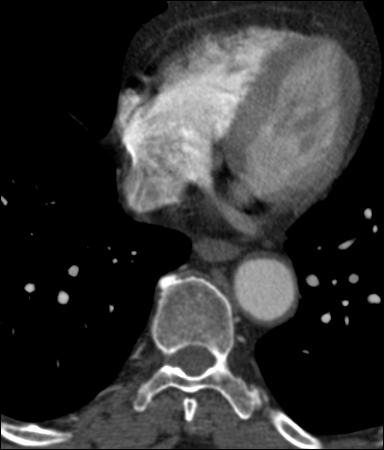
Axial CT angiogram image of the chest.
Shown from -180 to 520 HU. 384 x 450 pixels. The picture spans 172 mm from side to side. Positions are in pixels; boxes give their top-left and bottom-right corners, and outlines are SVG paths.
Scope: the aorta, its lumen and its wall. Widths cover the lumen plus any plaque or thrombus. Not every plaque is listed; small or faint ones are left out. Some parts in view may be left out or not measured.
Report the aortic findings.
Descending aorta outline M258 258L281 263L290 272L293 282L291 304L281 315L270 320L256 318L246 311L239 304L234 288L239 267L246 261Z: not aneurysmal, dissected or narrowed, 29 x 26 mm.